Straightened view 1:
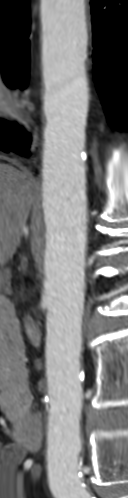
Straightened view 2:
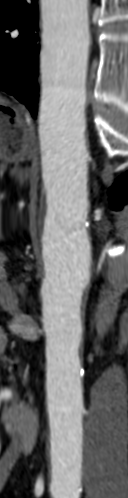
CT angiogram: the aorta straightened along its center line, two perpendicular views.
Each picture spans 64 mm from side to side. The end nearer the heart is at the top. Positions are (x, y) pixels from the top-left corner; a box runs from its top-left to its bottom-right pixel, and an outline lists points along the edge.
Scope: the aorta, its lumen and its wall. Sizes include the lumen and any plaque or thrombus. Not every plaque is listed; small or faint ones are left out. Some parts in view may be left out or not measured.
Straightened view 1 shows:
Aorta from the descending thoracic part to the abdominal part (40, 0)-(93, 497): single lumen, without aneurysm or stenosis, up to about 24 mm wide on this picture. Non-calcified plaque or thrombus: (88, 63); (89, 29). Calcified plaque: (46, 399); (80, 474); (82, 376); (83, 154); (83, 485).
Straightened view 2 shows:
Aorta from the descending thoracic part to the abdominal part (38, 0)-(90, 497): not aneurysmal, dissected or narrowed, greatest width here about 24 mm. Non-calcified plaque or thrombus: (42, 213); (47, 446). Calcified plaque: (82, 371); (86, 224).
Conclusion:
No aneurysm, dissection or stenosis here. Atherosclerosis, with calcified plaque and non-calcified plaque or thrombus.